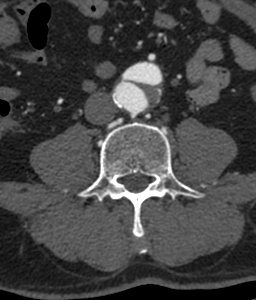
CT angiogram of the abdomen, axial slice.
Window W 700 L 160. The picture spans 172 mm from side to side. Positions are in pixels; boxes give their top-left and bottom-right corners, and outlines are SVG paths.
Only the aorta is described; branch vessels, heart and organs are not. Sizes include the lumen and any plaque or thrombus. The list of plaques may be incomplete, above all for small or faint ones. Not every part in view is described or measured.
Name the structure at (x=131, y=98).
False lumen of the abdominal aorta.
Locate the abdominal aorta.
x1=114 y1=62 x2=162 y2=115.
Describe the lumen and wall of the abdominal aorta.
True lumen: outline M138 62H150L156 65L160 70L162 80L153 86L141 82H135L133 85L131 84L122 74L129 67Z, along the anterior wall, about 390 HU. False lumen: (x=131, y=98), along the right posterior wall, near 380 HU. Non-calcified plaque or thrombus: outline M139 84L155 88V91L160 95L157 99L159 103L153 109L149 108V98L146 92L138 85Z, on the left posterior side, about 70 HU.
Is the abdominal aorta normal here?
Dissection, with two lumens.
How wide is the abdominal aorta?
Short axis about 30 mm (oblique cut).